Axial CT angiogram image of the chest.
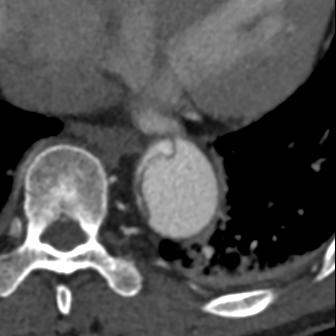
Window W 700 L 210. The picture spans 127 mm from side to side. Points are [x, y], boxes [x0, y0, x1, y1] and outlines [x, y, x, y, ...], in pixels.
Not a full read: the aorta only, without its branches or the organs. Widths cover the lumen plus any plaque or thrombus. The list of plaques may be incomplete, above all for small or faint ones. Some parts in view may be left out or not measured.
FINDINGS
Descending aorta outline [161, 140, 185, 140, 192, 144, 210, 165, 215, 179, 213, 213, 201, 229, 187, 236, 172, 236, 153, 229, 142, 217, 136, 200, 138, 167, 149, 149]: dissection, with two lumens, short axis about 31 mm (oblique cut). True lumen: outline [161, 140, 172, 143, 169, 155, 155, 158, 149, 167, 143, 167, 144, 156], on the right anterior side, about 340 HU. False lumen: outline [175, 140, 192, 144, 210, 165, 215, 179, 213, 213, 201, 229, 187, 236, 172, 236, 158, 231, 151, 224, 151, 210, 144, 194, 144, 181, 149, 168, 155, 159, 169, 159, 175, 155], about 320 HU. Non-calcified plaque or thrombus: [142, 205], on the right side.
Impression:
Dissection of the descending aorta.